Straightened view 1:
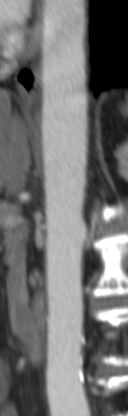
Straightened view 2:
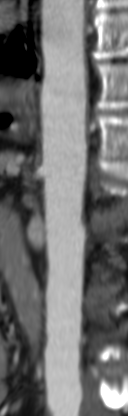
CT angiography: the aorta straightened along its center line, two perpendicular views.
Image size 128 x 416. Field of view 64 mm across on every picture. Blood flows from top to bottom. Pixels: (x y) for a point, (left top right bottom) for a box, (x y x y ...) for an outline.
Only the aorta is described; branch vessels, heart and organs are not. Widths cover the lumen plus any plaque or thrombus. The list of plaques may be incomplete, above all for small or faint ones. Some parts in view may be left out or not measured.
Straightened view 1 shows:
Aorta from the descending thoracic part to the abdominal part (41 0 88 415): single lumen, without aneurysm or stenosis, up to about 21 mm wide on this picture. Wall calcification: (81 376).
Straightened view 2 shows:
Aorta from the descending thoracic part to the abdominal part (40 0 85 415): no aneurysm, dissection or stenosis, greatest width here about 22 mm.
Summary:
No aneurysm, dissection or stenosis here. Atherosclerosis, with calcified plaque.